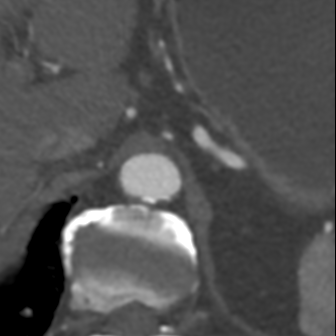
Axial CT angiography image of the aorta.
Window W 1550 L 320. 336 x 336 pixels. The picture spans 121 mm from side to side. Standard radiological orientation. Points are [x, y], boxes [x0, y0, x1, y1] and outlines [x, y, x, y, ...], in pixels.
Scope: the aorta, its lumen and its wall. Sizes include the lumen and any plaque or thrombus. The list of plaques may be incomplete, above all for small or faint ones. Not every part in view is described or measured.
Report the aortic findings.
[{"segment": "aorta", "location": "[120, 154, 179, 203]", "finding": "single lumen, without aneurysm or stenosis", "size": "22 x 18 mm", "calcified plaque": "[150, 199], along the posterior wall"}]